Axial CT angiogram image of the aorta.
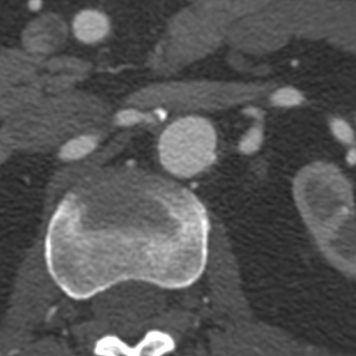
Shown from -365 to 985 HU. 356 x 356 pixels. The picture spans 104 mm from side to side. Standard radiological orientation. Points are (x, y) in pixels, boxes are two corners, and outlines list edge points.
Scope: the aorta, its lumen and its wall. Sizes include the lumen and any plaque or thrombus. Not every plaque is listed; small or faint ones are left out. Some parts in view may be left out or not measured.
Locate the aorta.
(160, 118)-(217, 175).
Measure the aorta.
Measuring 18 by 17 mm.
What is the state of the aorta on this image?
Single lumen, without aneurysm or stenosis.
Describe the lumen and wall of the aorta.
Lumen: near 480 HU.